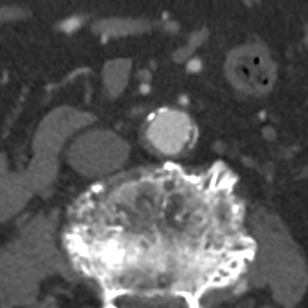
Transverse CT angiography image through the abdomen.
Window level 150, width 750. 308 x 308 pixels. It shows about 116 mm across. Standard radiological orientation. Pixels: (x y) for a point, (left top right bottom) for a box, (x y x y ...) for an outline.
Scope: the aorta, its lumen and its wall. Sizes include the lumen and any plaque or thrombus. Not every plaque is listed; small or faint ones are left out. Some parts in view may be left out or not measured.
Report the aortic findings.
Abdominal aorta: (146 109 197 152)
- finding: single lumen, without aneurysm or stenosis
- size: measuring 21 by 17 mm
- lumen: outline (169 111 184 116 188 132 177 150 164 152 150 138 150 128 158 113)
- calcified plaque: (151 116), along the right anterior wall; (162 110), along the anterior wall